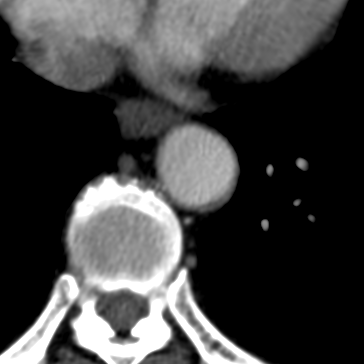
CT angiography of the chest, axial slice.
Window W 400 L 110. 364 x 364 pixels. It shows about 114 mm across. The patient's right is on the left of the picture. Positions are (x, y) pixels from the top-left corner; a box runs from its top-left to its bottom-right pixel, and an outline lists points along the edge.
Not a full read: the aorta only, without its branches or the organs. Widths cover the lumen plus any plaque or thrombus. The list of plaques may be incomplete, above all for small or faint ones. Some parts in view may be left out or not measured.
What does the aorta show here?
Descending thoracic aorta (162, 127)-(234, 205): not aneurysmal, dissected or narrowed, about 24 mm across. Lumen: near 170 HU.